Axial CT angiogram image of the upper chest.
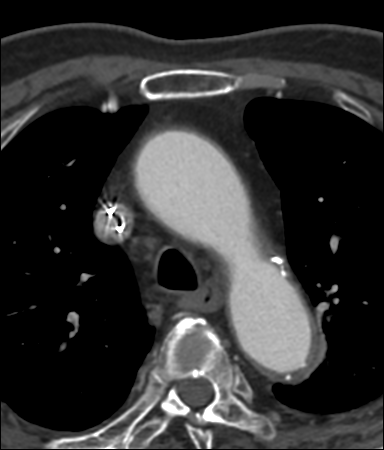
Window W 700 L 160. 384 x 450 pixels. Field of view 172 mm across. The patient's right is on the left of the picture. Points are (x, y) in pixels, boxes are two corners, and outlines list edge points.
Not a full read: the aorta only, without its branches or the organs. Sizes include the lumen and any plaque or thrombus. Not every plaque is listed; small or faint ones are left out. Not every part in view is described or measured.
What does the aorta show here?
Aortic arch outline (167, 132) (200, 138) (230, 165) (245, 198) (252, 247) (260, 257) (277, 257) (282, 261) (287, 282) (306, 316) (309, 340) (302, 366) (282, 372) (264, 365) (243, 347) (231, 308) (234, 266) (210, 243) (168, 224) (144, 197) (138, 182) (138, 161) (146, 145): mild dilatation, cut lengthwise, about 39 mm wide. Wall calcification: (277, 260).